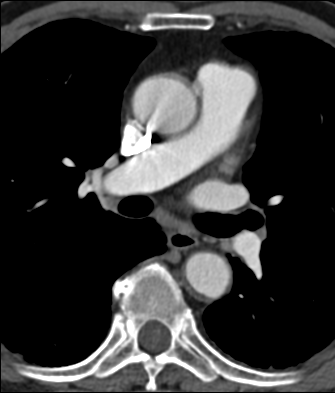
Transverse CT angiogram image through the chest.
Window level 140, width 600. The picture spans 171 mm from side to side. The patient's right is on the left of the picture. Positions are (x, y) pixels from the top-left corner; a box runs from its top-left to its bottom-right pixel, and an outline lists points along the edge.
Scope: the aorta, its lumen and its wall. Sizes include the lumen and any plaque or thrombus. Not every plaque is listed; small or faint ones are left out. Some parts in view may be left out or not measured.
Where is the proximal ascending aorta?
(132, 75)-(195, 133).
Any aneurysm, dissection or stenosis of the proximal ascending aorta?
Not aneurysmal, dissected or narrowed.
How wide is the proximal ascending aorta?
Measuring 34 by 30 mm.
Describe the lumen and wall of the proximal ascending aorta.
Contrast-filled lumen: about 260 HU.
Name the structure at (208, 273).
Contrast-filled lumen of the descending thoracic aorta.
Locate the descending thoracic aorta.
(183, 253)-(230, 299).
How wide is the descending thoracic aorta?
25 x 24 mm.
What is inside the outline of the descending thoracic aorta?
Contrast-filled lumen: about 260 HU. Non-calcified wall material: (191, 289), along the right posterior wall.
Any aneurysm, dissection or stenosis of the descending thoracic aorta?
No aneurysm, dissection or stenosis.